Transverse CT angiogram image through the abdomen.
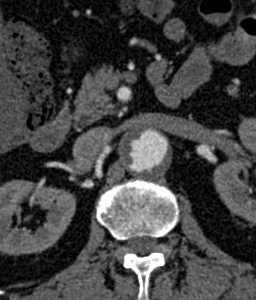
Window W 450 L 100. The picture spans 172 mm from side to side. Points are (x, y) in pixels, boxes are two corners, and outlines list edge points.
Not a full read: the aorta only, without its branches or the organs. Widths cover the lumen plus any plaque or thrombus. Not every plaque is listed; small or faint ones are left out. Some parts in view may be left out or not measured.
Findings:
Abdominal aorta outline (140, 126) (150, 126) (161, 131) (168, 139) (171, 147) (171, 157) (166, 168) (158, 175) (150, 178) (140, 178) (129, 173) (122, 165) (119, 157) (119, 147) (124, 136) (132, 129): aneurysmal dilatation, diameter about 36 mm. Patent lumen: (149, 150). Non-calcified plaque or thrombus: (126, 149), around most of the circumference.
Conclusion:
Aneurysm of the abdominal aorta. Non-calcified plaque or thrombus.